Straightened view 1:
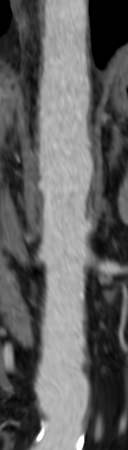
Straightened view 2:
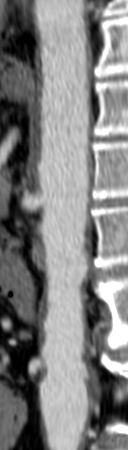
CT angiography: the aorta straightened along its center line, two perpendicular views.
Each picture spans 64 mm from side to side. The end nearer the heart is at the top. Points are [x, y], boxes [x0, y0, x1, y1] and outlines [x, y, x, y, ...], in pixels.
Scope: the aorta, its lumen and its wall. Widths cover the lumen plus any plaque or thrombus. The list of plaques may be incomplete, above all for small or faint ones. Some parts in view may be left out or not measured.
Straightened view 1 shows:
Aorta from the descending thoracic part to the abdominal part [30, 0, 92, 449]: mildly dilated in the abdominal part, up to about 27 mm wide on this picture. Non-calcified plaque or thrombus: [42, 7]; [43, 24]; [87, 363]. Wall calcification: [40, 436]; [80, 444].
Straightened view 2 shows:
Aorta from the descending thoracic part to the abdominal part [33, 0, 91, 449]: single lumen, without dissection or stenosis; this cut does not show the true width, up to about 25 mm wide on this picture. Non-calcified plaque or thrombus: [45, 437]; [82, 443].
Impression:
Mild dilatation of the abdominal aorta. Atherosclerosis, with calcified plaque and non-calcified plaque or thrombus.